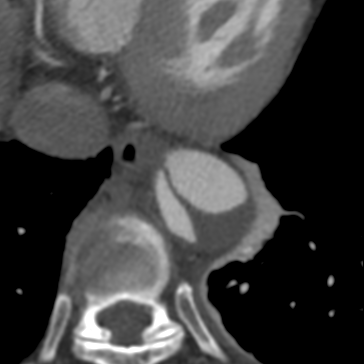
CT angiography of the chest, axial slice.
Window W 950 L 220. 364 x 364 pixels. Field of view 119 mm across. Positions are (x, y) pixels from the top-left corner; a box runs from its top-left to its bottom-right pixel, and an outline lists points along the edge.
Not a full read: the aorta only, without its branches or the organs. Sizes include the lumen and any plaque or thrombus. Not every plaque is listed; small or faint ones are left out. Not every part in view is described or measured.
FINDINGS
Descending thoracic aorta (156, 150)-(258, 250): dissection, with two lumens, short axis about 28 mm (oblique cut). True lumen: outline (159, 176) (164, 177) (184, 210) (193, 240) (167, 225) (156, 195), along the right wall, about 380 HU. False lumen: (206, 182), along the anterior wall, about 350 HU. Non-calcified wall material: outline (250, 195) (258, 198) (258, 206) (246, 224) (246, 232) (229, 239) (236, 242) (234, 249) (226, 246) (224, 250) (200, 250) (202, 243) (197, 242) (196, 237) (208, 235) (198, 229) (200, 217) (237, 214), on the left posterior side, about 30 HU.
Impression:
Dissection of the descending thoracic aorta.